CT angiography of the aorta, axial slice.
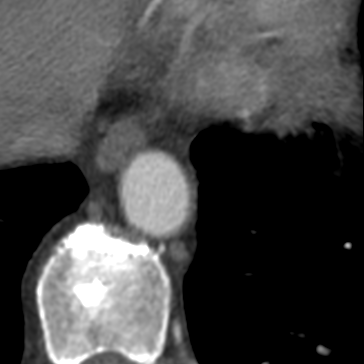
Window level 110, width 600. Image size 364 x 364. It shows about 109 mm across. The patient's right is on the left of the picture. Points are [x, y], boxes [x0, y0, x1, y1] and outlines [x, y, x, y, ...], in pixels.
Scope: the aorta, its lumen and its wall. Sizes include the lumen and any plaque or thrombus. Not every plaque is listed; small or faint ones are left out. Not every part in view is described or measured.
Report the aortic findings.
Aorta [125, 155, 193, 230]: single lumen, without aneurysm or stenosis, 23 x 20 mm.